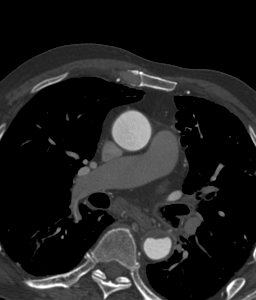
Transverse CT angiogram image through the chest.
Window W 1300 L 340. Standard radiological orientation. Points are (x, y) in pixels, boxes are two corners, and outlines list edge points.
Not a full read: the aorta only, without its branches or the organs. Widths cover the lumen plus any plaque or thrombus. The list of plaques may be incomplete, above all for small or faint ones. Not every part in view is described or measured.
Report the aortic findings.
Proximal ascending aorta outline (128, 111) (136, 111) (140, 113) (145, 117) (150, 127) (150, 135) (148, 140) (138, 149) (127, 149) (121, 146) (115, 140) (112, 133) (116, 120): single lumen, without aneurysm or stenosis. Contrast-filled lumen: about 580 HU.
Descending aorta outline (153, 231) (162, 232) (170, 240) (168, 252) (160, 258) (151, 258) (144, 250) (145, 237): non-enhancing thickening of the wall. Contrast-filled lumen: (156, 248), taking 80% of the vessel's area, near 630 HU. Wall thickening: (157, 235), along the anterior wall.